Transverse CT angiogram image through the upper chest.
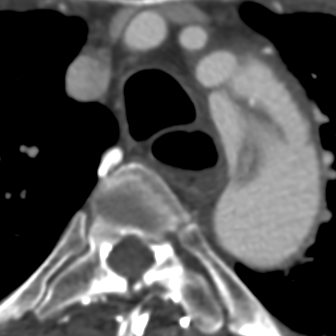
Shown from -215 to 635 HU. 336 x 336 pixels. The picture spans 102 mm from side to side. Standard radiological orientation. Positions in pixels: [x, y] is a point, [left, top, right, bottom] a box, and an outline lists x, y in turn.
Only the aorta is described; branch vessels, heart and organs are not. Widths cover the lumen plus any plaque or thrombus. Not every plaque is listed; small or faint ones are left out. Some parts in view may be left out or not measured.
Findings:
Aortic arch [207, 43, 319, 265]: dissected, with a true and a false lumen, cut lengthwise, about 28 mm wide. True lumen: [255, 83], near 350 HU. False lumen: outline [210, 96, 227, 96, 247, 122, 254, 120, 280, 140, 314, 149, 319, 170, 316, 214, 299, 246, 278, 263, 256, 265, 220, 242, 220, 198, 232, 180, 250, 182, 258, 174, 262, 149, 249, 130, 241, 141, 235, 174, 229, 174], near 350 HU. Non-calcified wall material: outline [225, 43, 252, 45, 265, 60, 262, 63, 249, 58, 245, 64, 239, 64, 232, 53, 221, 49]; outline [273, 64, 301, 92, 314, 119, 312, 127, 284, 85, 273, 76, 270, 69].
IMPRESSION
Dissection of the aortic arch.